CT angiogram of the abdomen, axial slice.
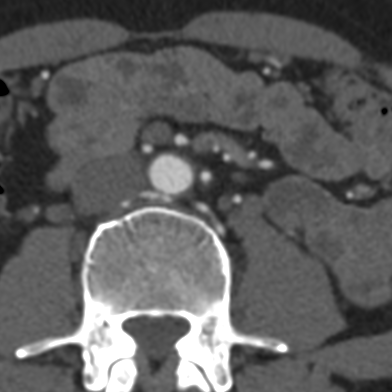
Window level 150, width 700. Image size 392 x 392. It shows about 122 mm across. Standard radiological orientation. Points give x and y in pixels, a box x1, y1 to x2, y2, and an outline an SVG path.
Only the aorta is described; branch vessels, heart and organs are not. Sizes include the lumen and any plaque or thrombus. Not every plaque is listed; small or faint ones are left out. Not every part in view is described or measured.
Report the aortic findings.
Abdominal aorta: outline M160 157L179 159L190 170V182L182 190L164 192L153 184L151 168Z
- finding: normal
- size: diameter about 12 mm